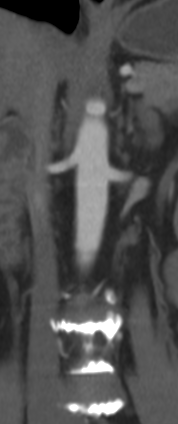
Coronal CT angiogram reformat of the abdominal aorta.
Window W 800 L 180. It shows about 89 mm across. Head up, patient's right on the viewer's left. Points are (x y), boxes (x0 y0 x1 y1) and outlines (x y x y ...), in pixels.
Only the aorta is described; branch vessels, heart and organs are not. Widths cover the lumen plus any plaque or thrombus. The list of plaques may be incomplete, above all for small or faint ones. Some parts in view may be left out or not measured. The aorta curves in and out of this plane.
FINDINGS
Abdominal aorta outline (89 101 101 101 104 104 100 120 105 129 106 162 112 169 112 177 106 182 105 212 97 247 89 260 81 260 77 245 78 167 69 159 74 153 85 118 92 117 86 111): unremarkable, up to about 16 mm wide on this picture.
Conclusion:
Normal aorta here.